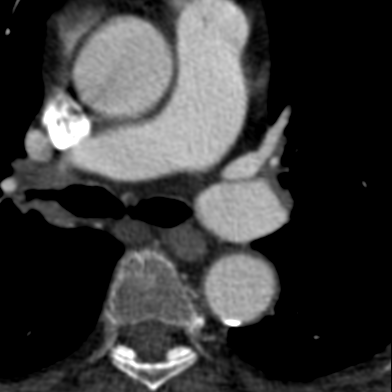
Transverse CT angiogram image through the chest.
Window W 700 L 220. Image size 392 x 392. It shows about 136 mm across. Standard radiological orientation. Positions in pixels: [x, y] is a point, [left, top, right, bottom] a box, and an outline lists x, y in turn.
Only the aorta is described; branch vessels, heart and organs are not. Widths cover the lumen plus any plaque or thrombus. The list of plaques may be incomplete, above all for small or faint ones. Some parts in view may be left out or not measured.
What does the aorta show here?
Ascending aorta: [75, 19, 171, 115]
- finding: single lumen, without aneurysm or stenosis
- size: about 33 mm across
Descending thoracic aorta: [206, 257, 271, 318]
- finding: no aneurysm, dissection or stenosis
- size: diameter about 22 mm